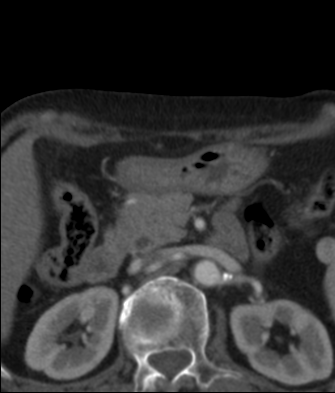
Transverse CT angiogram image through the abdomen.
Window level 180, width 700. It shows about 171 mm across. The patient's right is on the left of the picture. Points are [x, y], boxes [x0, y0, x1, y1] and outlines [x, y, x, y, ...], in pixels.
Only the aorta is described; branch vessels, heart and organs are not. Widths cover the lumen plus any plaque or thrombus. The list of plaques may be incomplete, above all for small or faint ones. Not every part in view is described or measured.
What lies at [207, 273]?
Contrast-filled lumen of the abdominal aorta.
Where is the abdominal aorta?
[195, 262, 219, 283].
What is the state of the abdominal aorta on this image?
Not aneurysmal, dissected or narrowed.
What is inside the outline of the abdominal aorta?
Contrast-filled lumen: about 270 HU.
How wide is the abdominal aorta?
Diameter about 12 mm.